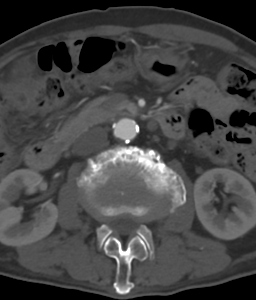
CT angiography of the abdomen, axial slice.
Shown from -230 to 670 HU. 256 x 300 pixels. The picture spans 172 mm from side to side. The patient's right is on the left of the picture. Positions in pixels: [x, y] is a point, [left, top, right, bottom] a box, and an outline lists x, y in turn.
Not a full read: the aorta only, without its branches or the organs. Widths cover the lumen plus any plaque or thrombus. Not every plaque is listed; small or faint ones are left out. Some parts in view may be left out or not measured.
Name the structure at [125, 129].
Patent lumen of the abdominal aorta.
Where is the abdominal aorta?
[113, 120, 138, 140].
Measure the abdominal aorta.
About 14 mm wide, cut at a slant.
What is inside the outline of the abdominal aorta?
Patent lumen: outline [122, 120, 130, 120, 134, 125, 135, 134, 129, 139, 125, 139, 115, 134, 117, 124], about 370 HU. Wall calcification: [114, 125], along the right wall; [137, 128], on the left side.
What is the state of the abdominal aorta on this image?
No aneurysm, dissection or stenosis.